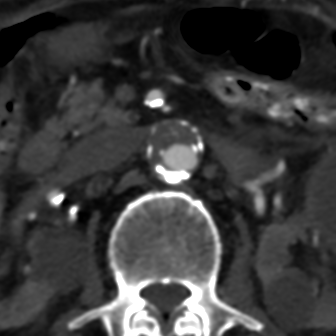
Axial CT angiogram image of the abdomen.
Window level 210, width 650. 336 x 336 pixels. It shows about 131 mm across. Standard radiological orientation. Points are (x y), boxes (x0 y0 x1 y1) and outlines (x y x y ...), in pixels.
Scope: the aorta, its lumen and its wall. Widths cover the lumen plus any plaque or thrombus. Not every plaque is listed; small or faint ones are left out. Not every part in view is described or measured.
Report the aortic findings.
Abdominal aorta: (146 120 202 184)
- finding: luminal narrowing
- size: 25 x 22 mm
- lumen: outline (173 145 190 147 197 160 192 168 168 168 162 156), on the left posterior side, taking 25% of the vessel's area
- non-calcified wall material: outline (160 123 186 126 194 134 195 140 188 145 173 144 167 150 158 148 156 153 162 157 162 162 153 165 150 159 155 144 148 141 148 137 155 134), on the right anterior side, about 60 HU
- calcified plaque: (173 177), along the posterior wall; (200 145), on the left anterior side